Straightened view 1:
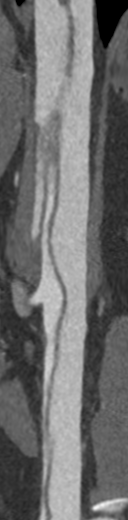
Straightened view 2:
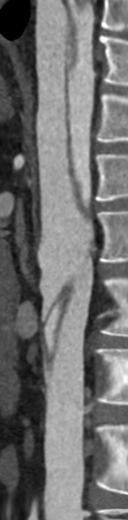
CT angiogram: the aorta straightened along its center line, two perpendicular views.
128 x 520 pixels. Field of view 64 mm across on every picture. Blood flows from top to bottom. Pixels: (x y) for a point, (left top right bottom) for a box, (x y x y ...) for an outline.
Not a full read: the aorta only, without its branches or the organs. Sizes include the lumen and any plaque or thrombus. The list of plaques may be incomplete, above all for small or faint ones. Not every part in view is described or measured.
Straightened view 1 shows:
Aorta from the descending thoracic part to the abdominal part outline (36 0 92 0 79 519 50 519 49 484 44 482 45 443 50 436 44 402 47 335 44 305 35 294 43 251 42 237 32 234 40 173): dissected, with a true and a false lumen, greatest width here about 28 mm. True lumen: outline (44 230 47 231 45 240 48 246 47 254 62 296 60 315 55 326 54 348 51 351 54 358 53 365 46 388 44 387 44 372 48 342 43 315 44 305 37 301 35 294 42 277 42 234). False lumen: outline (38 176 41 177 42 184 39 187 42 188 43 193 38 232 33 234); (40 166); outline (36 0 57 0 66 12 63 70 68 78 72 77 76 34 70 1 92 0 79 519 51 519 48 502 53 458 49 407 68 297 50 241 60 192 63 114 58 108 51 111 44 125 36 119).
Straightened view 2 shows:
Aorta from the descending thoracic part to the abdominal part outline (37 0 91 0 93 16 87 204 92 231 91 285 81 349 81 519 47 519 46 511 48 389 40 287 43 271 38 258 43 226): dissection, greatest width here about 28 mm. True lumen: (80 88). False lumen: (64 244), about 350 HU.
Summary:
Dissection of the descending thoracic aorta and abdominal aorta.